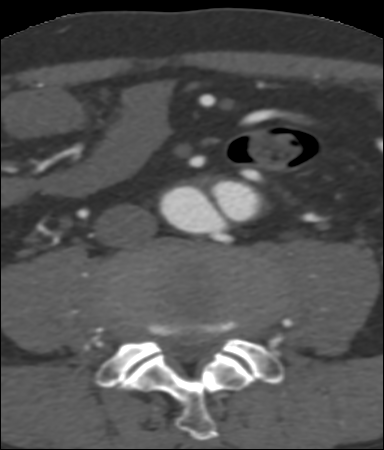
CT angiography of the abdomen, axial slice.
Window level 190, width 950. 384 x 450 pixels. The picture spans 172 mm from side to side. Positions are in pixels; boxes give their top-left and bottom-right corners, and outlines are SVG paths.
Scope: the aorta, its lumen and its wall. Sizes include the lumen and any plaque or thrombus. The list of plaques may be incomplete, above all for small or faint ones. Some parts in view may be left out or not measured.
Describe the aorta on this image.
Abdominal aorta: outline M220 182L248 186L257 195L255 212L245 219H233L218 233L183 230L162 213V198L173 189L194 188L207 194Z
- finding: dissected, with a true and a false lumen
- size: cut lengthwise, about 19 mm wide
- true lumen: outline M175 188H194L200 191L224 219L225 227L218 233H210L187 231L174 225L162 213L161 202L162 198Z, near 410 HU
- false lumen: (x=237, y=201), near 420 HU